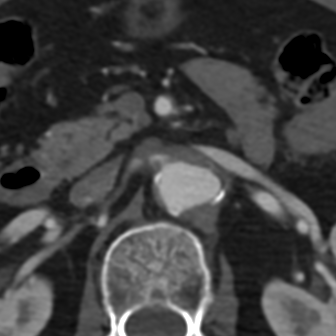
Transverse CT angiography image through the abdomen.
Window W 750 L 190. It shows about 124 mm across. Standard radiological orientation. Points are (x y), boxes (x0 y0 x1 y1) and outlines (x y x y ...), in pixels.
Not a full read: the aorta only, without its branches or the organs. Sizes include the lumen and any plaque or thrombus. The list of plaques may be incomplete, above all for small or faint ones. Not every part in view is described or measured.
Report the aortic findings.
Abdominal aorta (153 149 226 217): mild dilatation, 28 x 25 mm. Contrast-filled lumen: outline (178 162 210 171 219 182 219 190 202 203 183 209 169 208 160 195 162 167), about 300 HU. Non-calcified wall material: (186 157), on the anterior side; (196 209), on the posterior side. Calcified plaque: (220 196), along the left posterior wall.